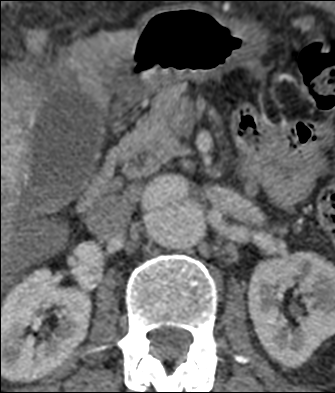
Axial CT angiogram image of the abdomen.
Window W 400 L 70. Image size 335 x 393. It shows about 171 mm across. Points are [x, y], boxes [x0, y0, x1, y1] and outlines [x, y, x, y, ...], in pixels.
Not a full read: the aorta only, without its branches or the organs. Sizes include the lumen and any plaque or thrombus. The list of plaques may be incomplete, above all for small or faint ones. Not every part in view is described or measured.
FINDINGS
Abdominal aorta [143, 176, 220, 248]: dissection, with two lumens, 41 x 32 mm. True lumen: outline [164, 176, 176, 176, 184, 180, 186, 194, 174, 202, 169, 201, 165, 205, 156, 206, 153, 210, 146, 209, 143, 205, 144, 191, 156, 182, 156, 178], on the right anterior side. False lumen: [167, 222], on the posterior side; [215, 217], on the left side.
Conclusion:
Dissection of the abdominal aorta.